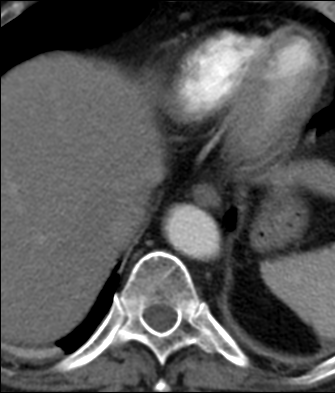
CT angiography of the chest, axial slice.
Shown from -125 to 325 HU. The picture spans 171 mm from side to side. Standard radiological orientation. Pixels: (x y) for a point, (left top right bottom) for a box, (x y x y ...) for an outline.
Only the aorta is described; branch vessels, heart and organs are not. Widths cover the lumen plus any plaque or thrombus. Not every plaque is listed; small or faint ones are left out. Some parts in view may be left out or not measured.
FINDINGS
Descending aorta (169 207 216 256): no aneurysm, dissection or stenosis, short axis about 22 mm (oblique cut). Contrast-filled lumen: about 190 HU.
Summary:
No aneurysm, dissection or stenosis here.